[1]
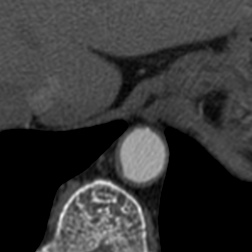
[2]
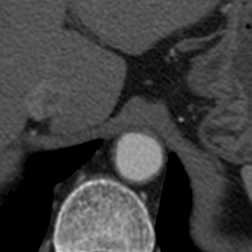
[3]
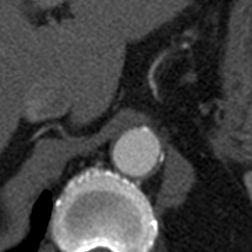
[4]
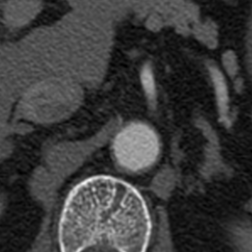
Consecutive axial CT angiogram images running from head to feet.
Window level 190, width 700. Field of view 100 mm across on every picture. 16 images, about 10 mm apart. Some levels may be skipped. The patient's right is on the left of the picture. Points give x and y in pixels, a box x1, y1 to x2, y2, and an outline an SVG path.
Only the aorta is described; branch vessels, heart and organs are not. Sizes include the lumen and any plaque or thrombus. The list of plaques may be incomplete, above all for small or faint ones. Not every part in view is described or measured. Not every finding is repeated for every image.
Image 1. Aorta outline M136 130H149L163 146L160 171L147 180H134L123 171L122 145Z: single lumen, without aneurysm or stenosis, measuring 21 by 17 mm.
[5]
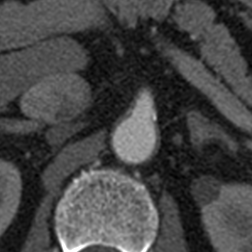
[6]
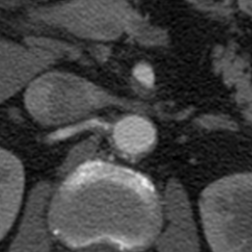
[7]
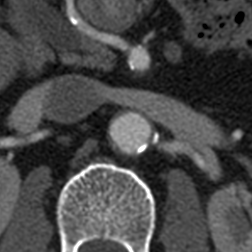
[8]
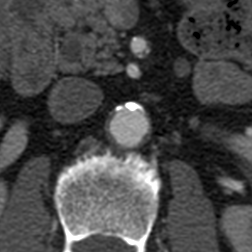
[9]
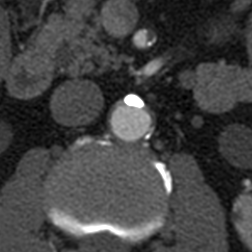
Image 6. Abdominal aorta outline M127 117L142 118L153 129V141L136 153H125L110 132L113 122H120Z: not aneurysmal, dissected or narrowed, measuring 17 by 14 mm.
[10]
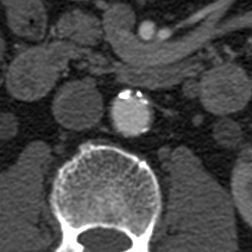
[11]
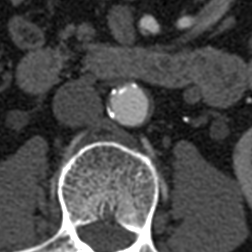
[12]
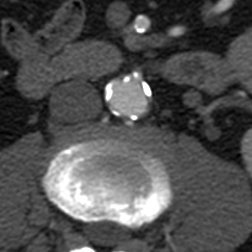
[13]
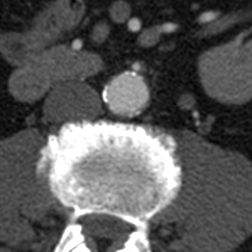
Image 13. Abdominal aorta outline M125 71H137L143 77L146 100L134 112H113L103 100V88Z: single lumen, without aneurysm or stenosis, 19 x 16 mm. Calcified plaque: (x=104, y=94), along the right wall; (x=133, y=74), along the left anterior wall.
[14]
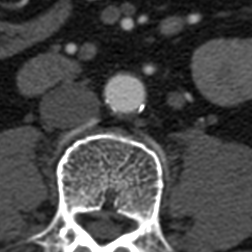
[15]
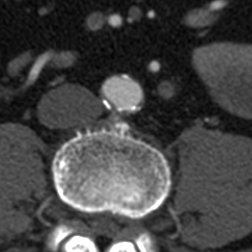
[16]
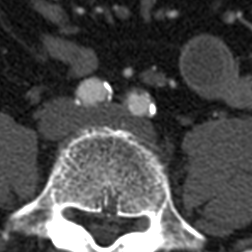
Image 16. Left iliac artery (x=133, y=105): no dissection or stenosis seen.
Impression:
No aneurysm, dissection or stenosis on these images. Atherosclerosis, with aortic wall calcification.